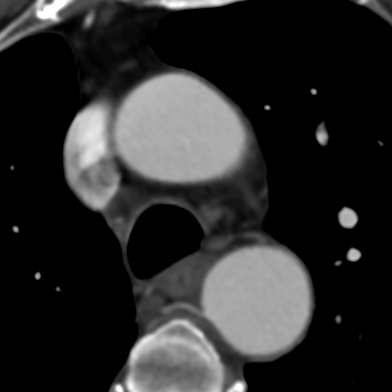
CT angiography of the chest, axial slice.
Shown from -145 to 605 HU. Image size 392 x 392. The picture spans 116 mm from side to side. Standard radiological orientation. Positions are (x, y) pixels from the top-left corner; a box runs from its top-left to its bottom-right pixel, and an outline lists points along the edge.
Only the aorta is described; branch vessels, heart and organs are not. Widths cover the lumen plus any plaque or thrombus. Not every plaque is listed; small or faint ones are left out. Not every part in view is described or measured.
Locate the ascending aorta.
(112, 72)-(245, 182).
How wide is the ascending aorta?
Short axis about 32 mm (oblique cut).
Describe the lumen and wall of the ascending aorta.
Patent lumen: about 360 HU.
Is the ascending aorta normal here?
No aneurysm, dissection or stenosis.
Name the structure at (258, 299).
Patent lumen of the descending thoracic aorta.
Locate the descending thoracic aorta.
(200, 247)-(311, 355).
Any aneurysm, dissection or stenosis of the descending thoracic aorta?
Wider than usual; no dissection or stenosis.
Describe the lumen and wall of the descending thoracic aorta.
Patent lumen: near 340 HU.
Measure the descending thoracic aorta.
About 33 mm across.